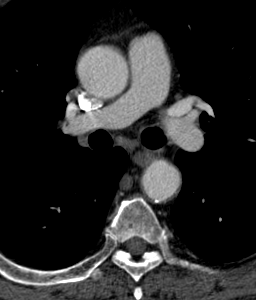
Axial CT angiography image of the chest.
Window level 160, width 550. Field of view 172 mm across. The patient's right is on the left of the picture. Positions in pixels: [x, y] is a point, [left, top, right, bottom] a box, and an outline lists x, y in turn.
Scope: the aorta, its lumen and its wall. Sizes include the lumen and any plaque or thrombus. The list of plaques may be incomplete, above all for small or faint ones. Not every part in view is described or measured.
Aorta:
Ascending aorta outline [95, 47, 111, 48, 123, 58, 127, 66, 127, 78, 124, 87, 111, 97, 96, 98, 89, 93, 83, 86, 78, 73, 78, 63, 80, 59, 86, 52]: no aneurysm, dissection or stenosis, about 34 mm across. Patent lumen: near 240 HU.
Descending aorta outline [155, 160, 165, 161, 178, 173, 179, 189, 174, 197, 168, 201, 154, 202, 148, 198, 142, 189, 143, 176, 147, 168]: no aneurysm, dissection or stenosis, measuring 29 by 26 mm. Calcified plaque: [156, 201], on the posterior side.
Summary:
No aneurysm, dissection or stenosis here. Atherosclerosis, with aortic wall calcification.